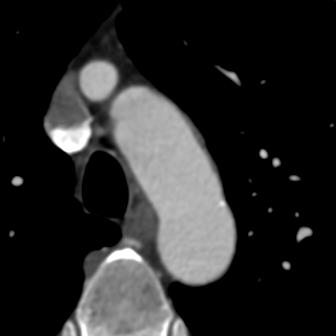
Axial CT angiography image of the upper chest.
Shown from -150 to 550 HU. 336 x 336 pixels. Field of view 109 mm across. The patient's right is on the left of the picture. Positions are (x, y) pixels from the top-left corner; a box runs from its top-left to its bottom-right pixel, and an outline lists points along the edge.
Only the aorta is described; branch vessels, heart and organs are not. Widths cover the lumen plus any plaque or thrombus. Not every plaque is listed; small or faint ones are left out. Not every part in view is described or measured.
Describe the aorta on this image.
[{"segment": "aortic arch", "location": "outline (130, 87) (145, 87) (179, 112) (217, 177) (233, 222) (233, 250) (225, 268) (204, 283) (183, 281) (166, 268) (158, 248) (158, 212) (116, 142) (112, 102)", "finding": "unremarkable", "size": "cut lengthwise, about 24 mm wide"}]